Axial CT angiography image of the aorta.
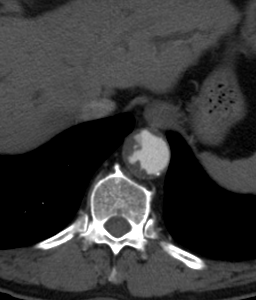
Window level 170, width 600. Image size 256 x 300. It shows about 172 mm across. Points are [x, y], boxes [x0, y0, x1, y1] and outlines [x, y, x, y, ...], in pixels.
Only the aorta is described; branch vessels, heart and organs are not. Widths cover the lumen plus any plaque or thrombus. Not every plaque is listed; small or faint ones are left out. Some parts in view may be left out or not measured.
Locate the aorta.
[122, 130, 168, 177].
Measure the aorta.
Measuring 32 by 32 mm.
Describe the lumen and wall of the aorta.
Lumen: outline [145, 130, 151, 135, 160, 138, 164, 142, 168, 152, 165, 165, 156, 173, 148, 173, 147, 170, 141, 166, 139, 159, 131, 162, 129, 158, 134, 152, 142, 149, 141, 140, 137, 135, 140, 135], along the left wall. Non-calcified plaque or thrombus: outline [138, 131, 141, 132, 137, 134, 136, 137, 140, 140, 141, 149, 134, 151, 133, 154, 128, 157, 129, 161, 132, 163, 139, 160, 140, 166, 145, 169, 148, 174, 153, 173, 154, 176, 138, 176, 132, 173, 123, 162, 123, 146, 125, 142], along the right wall.
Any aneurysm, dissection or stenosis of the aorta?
Mild dilatation; no dissection or stenosis.